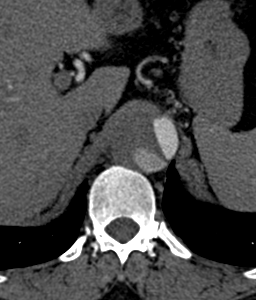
Axial CT angiogram image of the abdomen.
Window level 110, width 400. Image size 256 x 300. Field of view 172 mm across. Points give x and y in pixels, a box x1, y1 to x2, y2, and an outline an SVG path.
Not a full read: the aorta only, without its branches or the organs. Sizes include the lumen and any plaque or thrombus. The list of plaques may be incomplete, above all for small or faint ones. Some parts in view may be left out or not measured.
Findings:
Abdominal aorta x1=111 y1=118 x2=177 y2=173: dissected, with a true and a false lumen, 46 x 38 mm. True lumen: outline M155 118L169 119L176 132L177 147L174 154L168 159L163 154L154 131L153 120Z, along the left wall, about 170 HU. False lumen: outline M137 148H143L147 150V153L155 154L157 157L156 170L147 172L139 166L134 158Z, on the posterior side, near 110 HU. Non-calcified plaque or thrombus: (x=134, y=134), on the right anterior side, about 40 HU.
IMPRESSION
Dissection of the abdominal aorta.